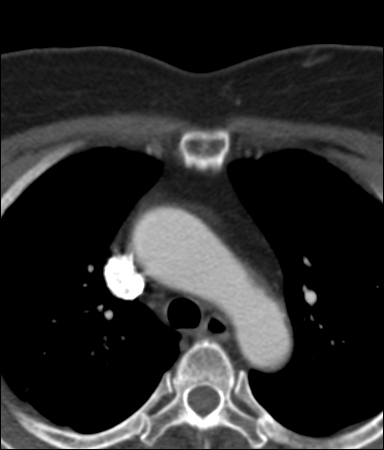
CT angiography of the upper chest, axial slice.
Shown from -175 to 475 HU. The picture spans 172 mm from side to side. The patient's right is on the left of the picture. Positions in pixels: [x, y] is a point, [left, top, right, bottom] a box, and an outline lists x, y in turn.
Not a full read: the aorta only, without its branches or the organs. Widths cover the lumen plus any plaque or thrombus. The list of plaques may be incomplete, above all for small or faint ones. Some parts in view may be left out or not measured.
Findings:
Aortic arch outline [159, 209, 180, 210, 197, 219, 240, 265, 251, 284, 276, 304, 288, 334, 288, 350, 281, 360, 273, 365, 252, 363, 242, 352, 233, 317, 219, 303, 150, 275, 146, 271, 146, 266, 134, 257, 134, 232, 138, 222, 147, 213]: not aneurysmal, dissected or narrowed, cut lengthwise, about 31 mm wide.
Summary:
No aneurysm, dissection or stenosis here.